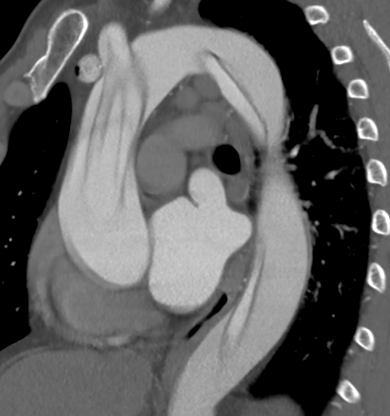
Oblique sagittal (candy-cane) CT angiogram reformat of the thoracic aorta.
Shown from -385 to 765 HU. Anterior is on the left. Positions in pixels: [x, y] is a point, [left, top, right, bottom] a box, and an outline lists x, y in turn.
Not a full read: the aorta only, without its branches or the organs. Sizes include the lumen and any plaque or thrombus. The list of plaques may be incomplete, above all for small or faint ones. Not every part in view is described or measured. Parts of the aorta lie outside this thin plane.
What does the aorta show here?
Aorta from the ascending part to the diaphragm [61, 25, 310, 415]: dissection, with two lumens. True lumen: [120, 129]; [240, 318]; [249, 115]. False lumen: outline [109, 73, 115, 73, 115, 78, 105, 77, 103, 79, 103, 89, 99, 95, 93, 122, 90, 129, 85, 129, 82, 126, 82, 119, 90, 94, 97, 81, 104, 74, 107, 76]; outline [182, 25, 244, 35, 270, 58, 283, 101, 282, 133, 273, 153, 266, 153, 266, 136, 261, 140, 256, 133, 265, 122, 259, 110, 212, 52, 215, 69, 184, 76, 145, 115, 147, 85, 139, 67, 147, 65, 138, 63, 132, 43]; outline [273, 166, 292, 186, 298, 209, 305, 213, 302, 225, 310, 262, 297, 305, 276, 342, 213, 406, 213, 415, 169, 415, 175, 383, 209, 330, 227, 313, 227, 323, 237, 334, 252, 329, 248, 319, 263, 267, 256, 259, 258, 205].
Stanford type A dissection, since it involves the ascending aorta.